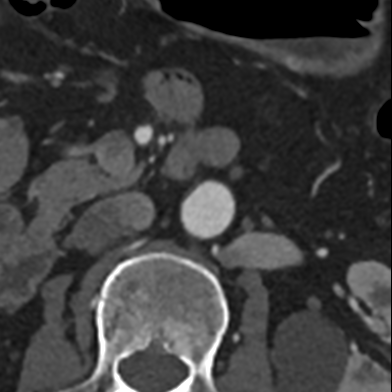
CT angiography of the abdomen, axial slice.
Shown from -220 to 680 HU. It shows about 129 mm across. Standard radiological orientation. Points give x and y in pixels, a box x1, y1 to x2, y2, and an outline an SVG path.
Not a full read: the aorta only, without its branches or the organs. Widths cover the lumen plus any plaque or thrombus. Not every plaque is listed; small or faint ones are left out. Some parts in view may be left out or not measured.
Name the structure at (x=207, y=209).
Patent lumen of the abdominal aorta.
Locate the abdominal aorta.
x1=182 y1=182 x2=232 y2=236.
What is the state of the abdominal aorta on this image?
No aneurysm, dissection or stenosis.
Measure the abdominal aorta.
18 x 16 mm.
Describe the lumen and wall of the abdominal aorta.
Patent lumen: about 380 HU.